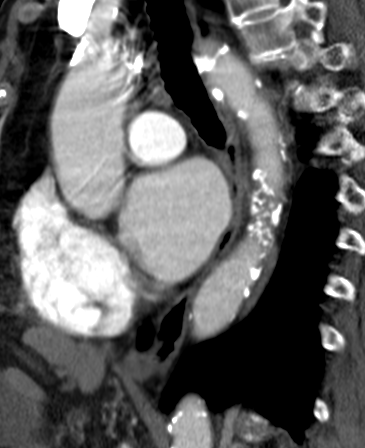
Oblique sagittal (candy-cane) CT angiogram reformat of the thoracic aorta.
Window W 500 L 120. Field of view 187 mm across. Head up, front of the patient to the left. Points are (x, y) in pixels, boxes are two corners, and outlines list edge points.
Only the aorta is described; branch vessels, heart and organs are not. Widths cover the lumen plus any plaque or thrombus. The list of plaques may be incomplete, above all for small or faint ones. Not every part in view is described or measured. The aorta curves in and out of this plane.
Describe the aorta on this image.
Ascending aorta (51, 27)-(142, 218): slightly wide (borderline), with no dissection or stenosis, up to about 36 mm wide on this picture. Wall calcification: (138, 63).
Descending thoracic aorta (189, 46)-(285, 339): not aneurysmal, dissected or narrowed, only partly in this plane. Patent lumen: (223, 285); (235, 82). Non-calcified wall material: (246, 124); (250, 133). Wall calcification: (201, 66); (217, 94); (223, 50); (255, 274); (258, 83); (275, 215).
Aorta from the descending thoracic part to the diaphragm (168, 396)-(210, 447): single lumen, without aneurysm or stenosis, only partly in this plane. Patent lumen: outline (188, 399) (192, 401) (194, 399) (202, 409) (196, 415) (203, 416) (207, 420) (210, 434) (209, 447) (173, 446) (176, 436) (172, 431) (178, 417) (184, 413) (181, 410) (182, 404) (185, 404). Wall calcification: (174, 420); (203, 414).